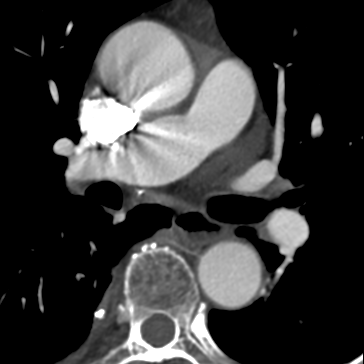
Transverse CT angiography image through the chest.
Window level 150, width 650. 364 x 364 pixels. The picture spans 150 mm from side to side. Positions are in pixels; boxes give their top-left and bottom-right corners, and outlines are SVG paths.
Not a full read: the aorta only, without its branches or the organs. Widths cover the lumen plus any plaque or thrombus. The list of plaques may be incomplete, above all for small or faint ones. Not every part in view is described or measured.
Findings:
Ascending aorta x1=100 y1=22 x2=192 y2=111: borderline in width, below aneurysm size; no dissection or stenosis, diameter about 37 mm.
Descending thoracic aorta x1=198 y1=239 x2=267 y2=308: single lumen, without aneurysm or stenosis, diameter about 29 mm. Patent lumen: outline M221 244L246 247L254 253L259 265V285L256 291L244 303L236 306L218 303L206 293L200 282L201 257Z. Non-calcified plaque or thrombus: outline M222 239L247 240L262 253L267 263V283L259 294L256 292L260 285V265L255 253L242 244L216 243Z, along the left anterior wall.
Impression:
Borderline calibre of the ascending aorta. Atherosclerosis, with non-calcified plaque or thrombus.